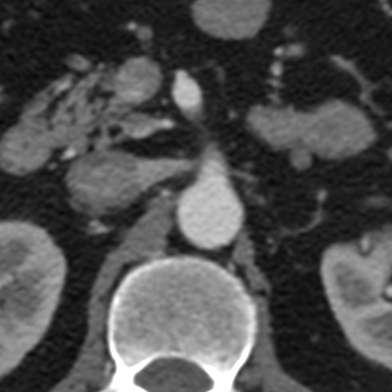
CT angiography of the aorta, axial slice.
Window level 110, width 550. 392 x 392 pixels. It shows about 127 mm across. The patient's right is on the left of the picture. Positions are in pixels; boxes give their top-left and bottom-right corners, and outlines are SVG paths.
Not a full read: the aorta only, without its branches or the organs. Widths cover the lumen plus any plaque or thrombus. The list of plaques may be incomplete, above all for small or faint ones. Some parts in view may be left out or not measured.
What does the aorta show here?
Aorta: x1=179 y1=171 x2=238 y2=244
- finding: normal
- size: 24 x 19 mm